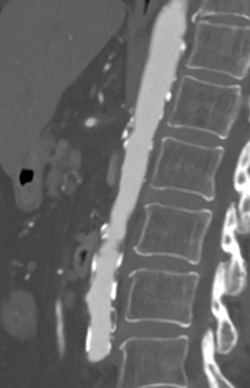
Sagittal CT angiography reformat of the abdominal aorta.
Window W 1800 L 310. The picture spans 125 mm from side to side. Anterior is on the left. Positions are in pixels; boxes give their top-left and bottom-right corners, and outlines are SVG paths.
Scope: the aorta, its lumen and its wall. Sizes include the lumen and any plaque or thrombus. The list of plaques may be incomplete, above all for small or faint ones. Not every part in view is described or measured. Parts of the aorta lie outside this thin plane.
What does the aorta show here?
Aorta from the descending thoracic part to the abdominal part outline M164 0H192L185 50L126 226L111 303L112 348L103 360H88L90 262L119 189L121 132Z: no aneurysm, dissection or stenosis, up to about 18 mm wide on this picture. Wall calcification: (x=89, y=336); (x=113, y=294); (x=119, y=261); (x=125, y=134); (x=168, y=96); (x=182, y=46).